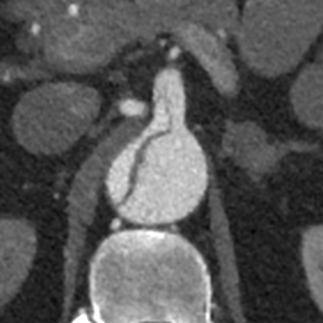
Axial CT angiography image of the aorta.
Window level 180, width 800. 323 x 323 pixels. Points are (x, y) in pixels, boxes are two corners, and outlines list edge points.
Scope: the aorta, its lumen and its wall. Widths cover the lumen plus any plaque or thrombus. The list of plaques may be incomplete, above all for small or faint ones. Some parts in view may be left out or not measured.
FINDINGS
Aorta (105, 90)-(207, 224): dissected, with a true and a false lumen. True lumen: outline (158, 90) (184, 93) (186, 128) (170, 132) (163, 125) (161, 132) (147, 137) (136, 147) (134, 166) (131, 174) (125, 177) (130, 187) (125, 196) (114, 203) (109, 191) (121, 184) (107, 185) (109, 169) (116, 155) (152, 124) (153, 93), along the right anterior wall, about 370 HU. False lumen: outline (185, 130) (200, 145) (207, 173) (207, 185) (194, 209) (184, 217) (159, 224) (140, 224) (119, 213) (116, 205) (132, 192) (137, 166) (144, 159) (142, 152) (151, 137), along the left posterior wall, about 380 HU.
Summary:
Dissection of the aorta.